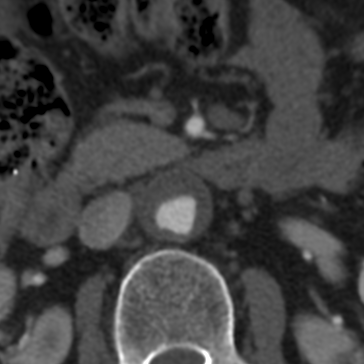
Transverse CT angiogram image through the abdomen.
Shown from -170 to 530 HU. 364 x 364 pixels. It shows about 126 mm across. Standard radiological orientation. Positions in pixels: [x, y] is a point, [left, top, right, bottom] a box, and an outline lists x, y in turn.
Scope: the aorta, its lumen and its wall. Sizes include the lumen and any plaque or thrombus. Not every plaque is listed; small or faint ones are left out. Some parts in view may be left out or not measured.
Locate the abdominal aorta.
[134, 172, 212, 241].
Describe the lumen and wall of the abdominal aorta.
Lumen: outline [177, 197, 191, 197, 195, 201, 193, 223, 187, 233, 175, 233, 157, 223, 159, 207], on the left posterior side, 25% of the cross-section, near 290 HU. Non-calcified wall material: [158, 191], around most of the circumference, about 30 HU.
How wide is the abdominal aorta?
About 26 mm across.
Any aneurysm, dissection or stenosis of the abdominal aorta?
Stenosis.